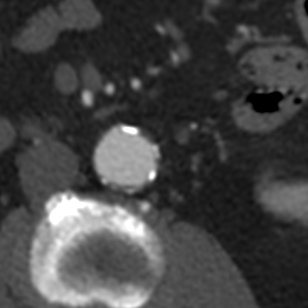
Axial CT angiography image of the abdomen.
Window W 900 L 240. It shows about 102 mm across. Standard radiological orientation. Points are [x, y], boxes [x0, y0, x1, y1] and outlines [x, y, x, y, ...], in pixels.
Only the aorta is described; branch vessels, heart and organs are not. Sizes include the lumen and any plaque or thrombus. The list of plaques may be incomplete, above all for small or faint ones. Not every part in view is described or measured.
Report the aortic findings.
Abdominal aorta: [97, 127, 157, 191]
- finding: single lumen, without aneurysm or stenosis
- size: about 21 mm across
- contrast-filled lumen: [124, 158], near 370 HU
- calcified plaque: [131, 130], along the anterior wall; [152, 175], on the left posterior side